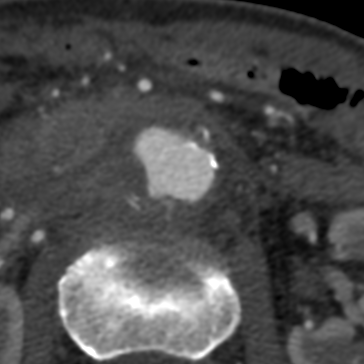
Transverse CT angiogram image through the abdomen.
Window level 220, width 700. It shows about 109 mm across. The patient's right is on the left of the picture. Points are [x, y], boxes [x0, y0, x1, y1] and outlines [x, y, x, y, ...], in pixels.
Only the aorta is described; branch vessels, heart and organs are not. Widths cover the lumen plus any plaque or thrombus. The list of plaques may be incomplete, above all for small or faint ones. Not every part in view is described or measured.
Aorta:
Abdominal aorta outline [150, 127, 180, 136, 205, 127, 211, 133, 211, 146, 217, 157, 217, 173, 208, 189, 172, 216, 154, 216, 136, 207, 120, 180, 124, 150]: aneurysmal dilatation, 30 x 26 mm. Contrast-filled lumen: outline [150, 127, 183, 136, 186, 148, 206, 153, 213, 179, 197, 200, 174, 198, 165, 187, 149, 188, 147, 169, 133, 148, 138, 137], about 330 HU. Non-calcified wall material: outline [128, 147, 146, 169, 146, 191, 152, 197, 158, 201, 185, 199, 188, 206, 172, 216, 145, 212, 143, 208, 149, 204, 142, 197, 144, 190, 126, 190, 120, 180, 120, 159], on the right posterior side, near 60 HU. Wall calcification: [193, 145], on the left anterior side; [213, 163], on the left side.
Summary:
Aneurysm of the abdominal aorta. Calcified and non-calcified wall material.